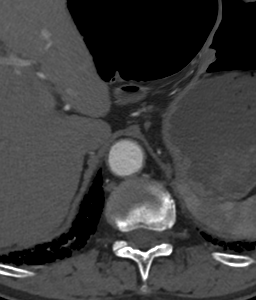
Transverse CT angiogram image through the aorta.
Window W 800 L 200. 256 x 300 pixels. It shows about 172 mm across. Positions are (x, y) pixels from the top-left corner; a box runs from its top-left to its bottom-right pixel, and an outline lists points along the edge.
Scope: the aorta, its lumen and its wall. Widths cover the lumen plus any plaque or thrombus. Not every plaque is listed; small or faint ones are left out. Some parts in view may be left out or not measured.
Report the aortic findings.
Aorta: (106, 137)-(144, 175)
- finding: no aneurysm, dissection or stenosis
- size: about 26 mm across
- patent lumen: outline (123, 140) (135, 143) (142, 153) (142, 159) (141, 166) (136, 171) (130, 174) (120, 175) (111, 169) (109, 154) (112, 146), near 300 HU